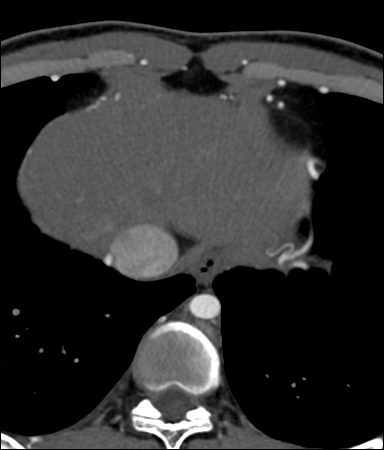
Transverse CT angiogram image through the aorta.
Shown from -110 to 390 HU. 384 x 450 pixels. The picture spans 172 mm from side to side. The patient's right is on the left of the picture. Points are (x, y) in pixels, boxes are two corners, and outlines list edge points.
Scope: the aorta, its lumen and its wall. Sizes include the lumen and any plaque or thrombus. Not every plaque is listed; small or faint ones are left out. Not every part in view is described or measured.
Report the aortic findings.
Aorta (191, 296)-(218, 317): not aneurysmal, dissected or narrowed, short axis about 10 mm (oblique cut).